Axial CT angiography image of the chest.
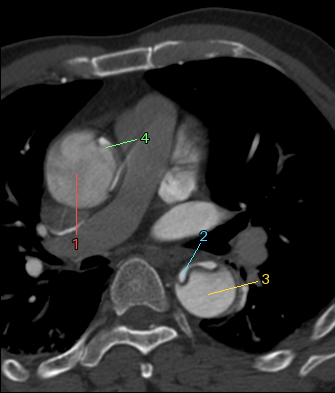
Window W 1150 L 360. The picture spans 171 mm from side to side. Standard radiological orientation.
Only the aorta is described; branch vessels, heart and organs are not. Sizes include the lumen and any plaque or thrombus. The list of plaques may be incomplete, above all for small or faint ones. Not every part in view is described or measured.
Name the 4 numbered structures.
1. False lumen of the proximal ascending aorta.
2. True lumen of the descending aorta.
3. False lumen of the descending aorta.
4. True lumen of the proximal ascending aorta.
Dissection of the proximal ascending aorta and descending aorta. The ascending aorta is involved: Stanford type A.